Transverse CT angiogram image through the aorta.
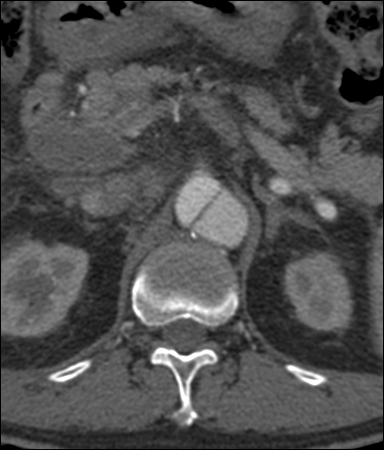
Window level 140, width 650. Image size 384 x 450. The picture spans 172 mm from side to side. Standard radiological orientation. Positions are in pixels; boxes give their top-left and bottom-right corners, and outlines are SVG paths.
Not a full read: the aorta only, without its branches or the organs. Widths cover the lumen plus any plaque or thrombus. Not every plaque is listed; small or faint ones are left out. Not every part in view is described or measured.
Aorta:
Aorta outline M189 177L216 180L246 208L248 228L236 245H216L204 237L192 236L177 218V191Z: dissected, with a true and a false lumen, 37 x 26 mm. True lumen: (x=195, y=196), along the right anterior wall, about 250 HU. False lumen: (x=224, y=221), along the left posterior wall, about 200 HU. Wall calcification: (x=193, y=235), on the right posterior side.
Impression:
Dissection of the aorta. Calcified plaque.